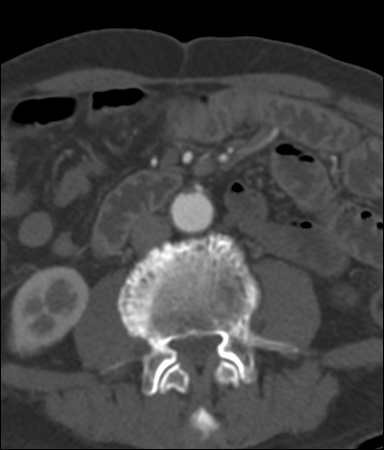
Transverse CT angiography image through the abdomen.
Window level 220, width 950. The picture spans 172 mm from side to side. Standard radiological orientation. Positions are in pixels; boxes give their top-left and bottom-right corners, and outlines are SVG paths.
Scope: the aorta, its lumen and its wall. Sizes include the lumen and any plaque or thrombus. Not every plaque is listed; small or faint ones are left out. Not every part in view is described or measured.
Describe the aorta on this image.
Abdominal aorta: x1=170 y1=195 x2=210 y2=230
- finding: not aneurysmal, dissected or narrowed
- size: 19 x 16 mm
- contrast-filled lumen: about 370 HU